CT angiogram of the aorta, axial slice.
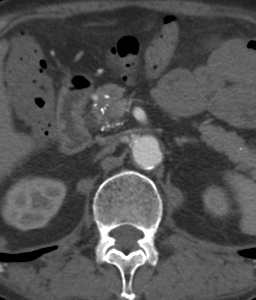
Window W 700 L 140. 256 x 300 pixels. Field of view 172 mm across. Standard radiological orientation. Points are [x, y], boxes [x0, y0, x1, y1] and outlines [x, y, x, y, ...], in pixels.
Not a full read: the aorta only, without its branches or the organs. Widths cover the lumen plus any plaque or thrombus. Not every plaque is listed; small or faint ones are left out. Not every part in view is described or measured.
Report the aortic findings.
Aorta outline [142, 136, 151, 136, 154, 138, 157, 141, 161, 153, 161, 160, 151, 169, 140, 166, 133, 156, 132, 139]: single lumen, without aneurysm or stenosis, about 19 mm wide, cut at a slant. Patent lumen: near 280 HU. Wall calcification: [150, 167], on the posterior side.